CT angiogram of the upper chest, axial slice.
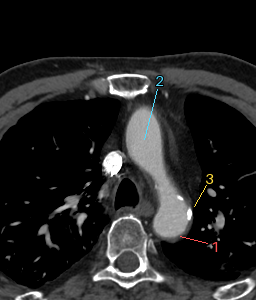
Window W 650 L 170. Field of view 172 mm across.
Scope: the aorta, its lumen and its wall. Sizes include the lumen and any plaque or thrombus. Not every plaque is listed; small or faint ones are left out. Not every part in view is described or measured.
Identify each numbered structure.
1. Non-calcified wall material in the aortic arch.
2. Lumen of the aortic arch.
3. Wall calcification in the aortic arch.
No aneurysm, dissection or stenosis here. Atherosclerosis, with calcified and non-calcified wall material.